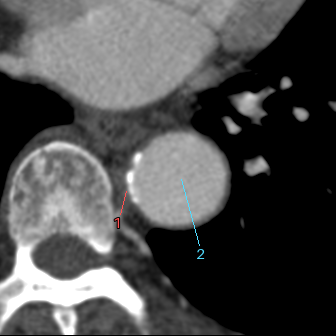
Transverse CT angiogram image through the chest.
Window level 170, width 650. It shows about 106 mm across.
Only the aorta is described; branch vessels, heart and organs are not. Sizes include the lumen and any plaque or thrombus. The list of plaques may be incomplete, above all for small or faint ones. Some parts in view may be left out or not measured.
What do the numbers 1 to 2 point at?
1. Wall calcification in the descending thoracic aorta.
2. Patent lumen of the descending thoracic aorta.
No aneurysm, dissection or stenosis here. Aortic wall calcification.